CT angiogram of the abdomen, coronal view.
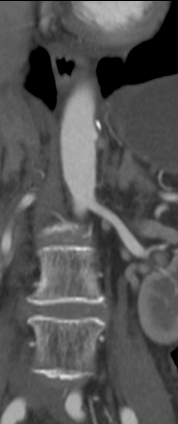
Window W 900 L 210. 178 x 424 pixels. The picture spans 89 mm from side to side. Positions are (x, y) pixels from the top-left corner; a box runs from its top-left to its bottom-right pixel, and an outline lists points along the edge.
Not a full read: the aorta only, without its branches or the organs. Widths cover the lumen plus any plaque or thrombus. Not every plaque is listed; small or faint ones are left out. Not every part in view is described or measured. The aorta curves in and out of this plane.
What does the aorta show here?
Aorta from the diaphragm to the abdominal part: (60, 87)-(99, 214)
- finding: no aneurysm, dissection or stenosis
- size: up to about 18 mm wide on this picture
- calcified plaque: (98, 124)